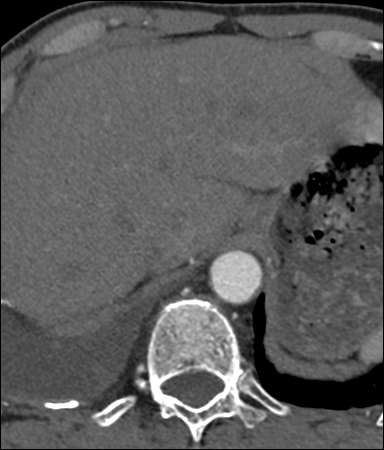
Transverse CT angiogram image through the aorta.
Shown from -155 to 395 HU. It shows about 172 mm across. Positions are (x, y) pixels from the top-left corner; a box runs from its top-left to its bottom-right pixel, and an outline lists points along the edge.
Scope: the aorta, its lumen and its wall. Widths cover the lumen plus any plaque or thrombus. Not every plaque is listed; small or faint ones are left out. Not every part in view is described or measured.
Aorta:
Aorta outline (231, 252) (249, 255) (260, 270) (257, 287) (246, 299) (225, 299) (215, 289) (213, 266) (220, 257): not aneurysmal, dissected or narrowed, measuring 22 by 21 mm. Contrast-filled lumen: near 260 HU.
Summary:
No aneurysm, dissection or stenosis here.